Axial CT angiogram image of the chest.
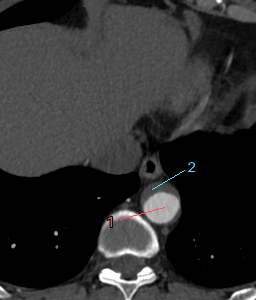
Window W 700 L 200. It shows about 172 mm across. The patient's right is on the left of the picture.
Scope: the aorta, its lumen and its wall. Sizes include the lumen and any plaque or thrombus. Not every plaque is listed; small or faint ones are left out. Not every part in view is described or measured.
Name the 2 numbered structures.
1. Lumen of the descending thoracic aorta.
2. Wall thickening in the descending thoracic aorta.
Non-enhancing wall thickening of the descending thoracic aorta.